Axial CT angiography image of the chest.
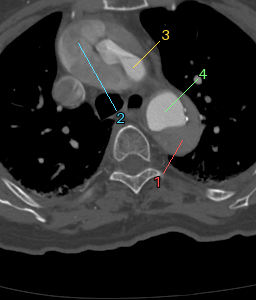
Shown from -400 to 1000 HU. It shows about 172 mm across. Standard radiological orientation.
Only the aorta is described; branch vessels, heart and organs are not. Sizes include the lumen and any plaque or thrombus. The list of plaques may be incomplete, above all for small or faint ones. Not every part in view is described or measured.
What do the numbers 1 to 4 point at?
1. False lumen of the descending thoracic aorta.
2. False lumen of the ascending aorta.
3. True lumen of the ascending aorta.
4. True lumen of the descending thoracic aorta.
Dissection of the ascending aorta and descending thoracic aorta. Stanford type A dissection, since it involves the ascending aorta. Calcified plaque.